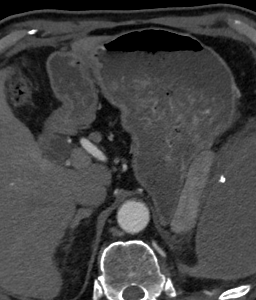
CT angiogram of the aorta, axial slice.
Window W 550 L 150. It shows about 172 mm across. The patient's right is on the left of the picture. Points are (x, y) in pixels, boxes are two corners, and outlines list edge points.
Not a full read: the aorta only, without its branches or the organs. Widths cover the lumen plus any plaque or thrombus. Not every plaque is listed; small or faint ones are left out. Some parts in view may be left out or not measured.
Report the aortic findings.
Aorta (117, 200)-(148, 232): single lumen, without aneurysm or stenosis, about 22 mm across.